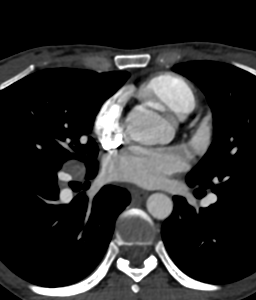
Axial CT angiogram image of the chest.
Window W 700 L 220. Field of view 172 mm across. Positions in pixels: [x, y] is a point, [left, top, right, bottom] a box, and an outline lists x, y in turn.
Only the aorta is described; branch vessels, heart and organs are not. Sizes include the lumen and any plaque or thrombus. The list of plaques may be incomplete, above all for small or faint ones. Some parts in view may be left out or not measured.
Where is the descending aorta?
[147, 193, 171, 218].
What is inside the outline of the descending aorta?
Patent lumen: near 320 HU.
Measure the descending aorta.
Diameter about 17 mm.
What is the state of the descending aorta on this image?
Normal.